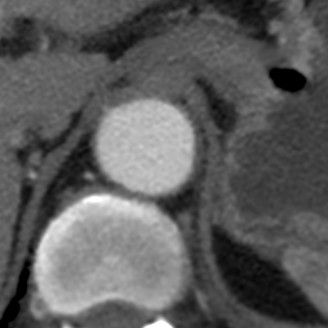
Transverse CT angiography image through the aorta.
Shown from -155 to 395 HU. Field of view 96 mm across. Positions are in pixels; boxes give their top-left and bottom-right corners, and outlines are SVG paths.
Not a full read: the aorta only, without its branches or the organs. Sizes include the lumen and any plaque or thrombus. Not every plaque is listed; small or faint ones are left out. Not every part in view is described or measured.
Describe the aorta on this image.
Aorta outline M139 100H158L175 107L193 135L191 165L186 175L175 186L158 193L133 191L114 179L102 165L98 152L105 118L114 109Z: single lumen, without aneurysm or stenosis, diameter about 28 mm.